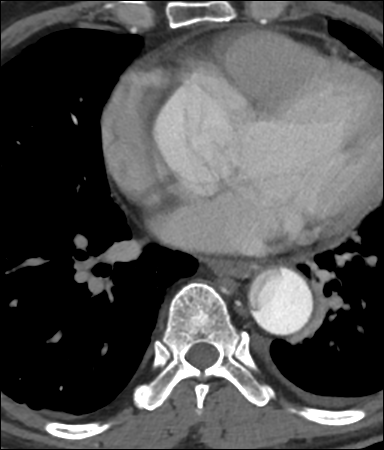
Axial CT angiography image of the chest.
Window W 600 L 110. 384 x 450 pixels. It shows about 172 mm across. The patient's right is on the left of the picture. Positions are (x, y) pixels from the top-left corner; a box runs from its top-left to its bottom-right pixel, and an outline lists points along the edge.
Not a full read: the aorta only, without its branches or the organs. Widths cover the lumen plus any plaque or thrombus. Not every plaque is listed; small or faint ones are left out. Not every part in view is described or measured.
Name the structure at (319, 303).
Non-calcified plaque or thrombus in the descending thoracic aorta.
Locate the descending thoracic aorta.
(251, 269)-(324, 338).
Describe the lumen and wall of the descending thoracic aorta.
True lumen: outline (267, 270) (274, 270) (275, 281) (272, 293) (258, 308) (252, 305) (251, 289) (257, 277), along the right anterior wall. False lumen: outline (279, 269) (295, 272) (305, 281) (311, 293) (312, 308) (308, 320) (298, 330) (290, 333) (270, 332) (254, 317) (254, 313) (273, 293) (275, 273), about 350 HU. Non-calcified plaque or thrombus: outline (308, 281) (315, 282) (323, 291) (323, 312) (317, 327) (311, 333) (300, 338) (291, 338) (290, 334) (297, 332) (309, 320) (314, 307), on the left side.
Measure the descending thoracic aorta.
35 x 30 mm.
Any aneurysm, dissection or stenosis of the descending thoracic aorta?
Dissection.